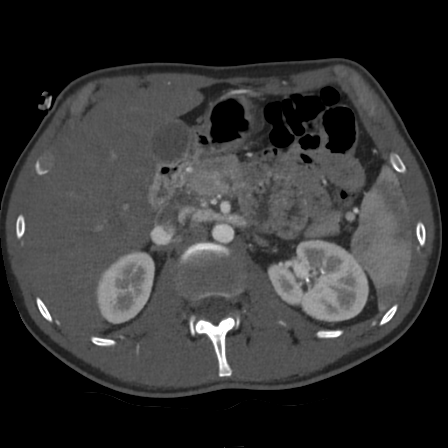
CT of the abdomen, axial slice.
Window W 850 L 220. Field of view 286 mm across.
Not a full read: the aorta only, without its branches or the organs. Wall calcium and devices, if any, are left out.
Aortic parts shown: abdominal aorta.
Conclusion:
This is an arterial-phase CT angiogram. Attenuation in the aorta is near 380 HU. Normal aorta.